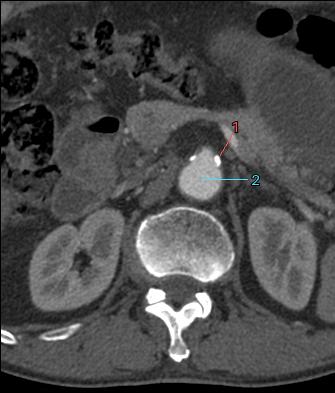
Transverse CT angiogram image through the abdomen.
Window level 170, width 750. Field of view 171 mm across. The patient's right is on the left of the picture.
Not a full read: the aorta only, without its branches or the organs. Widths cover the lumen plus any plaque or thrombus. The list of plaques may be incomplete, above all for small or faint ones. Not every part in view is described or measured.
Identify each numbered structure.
1. Wall calcification in the abdominal aorta.
2. Contrast-filled lumen of the abdominal aorta.
No aneurysm, dissection or stenosis here. Atherosclerosis, with aortic wall calcification.